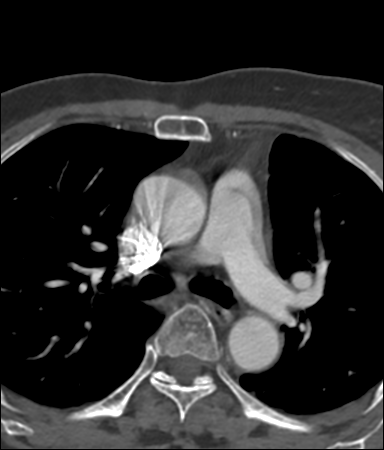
Transverse CT angiogram image through the chest.
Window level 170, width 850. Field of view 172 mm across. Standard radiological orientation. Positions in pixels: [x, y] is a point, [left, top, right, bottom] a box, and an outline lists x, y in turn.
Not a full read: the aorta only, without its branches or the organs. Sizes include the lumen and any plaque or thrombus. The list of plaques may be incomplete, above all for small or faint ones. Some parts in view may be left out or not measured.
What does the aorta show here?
Ascending aorta [135, 176, 204, 243]: not aneurysmal, dissected or narrowed, 34 x 29 mm.
Descending aorta [227, 315, 282, 371]: single lumen, without aneurysm or stenosis, measuring 27 by 24 mm.